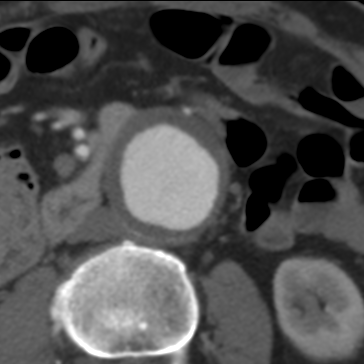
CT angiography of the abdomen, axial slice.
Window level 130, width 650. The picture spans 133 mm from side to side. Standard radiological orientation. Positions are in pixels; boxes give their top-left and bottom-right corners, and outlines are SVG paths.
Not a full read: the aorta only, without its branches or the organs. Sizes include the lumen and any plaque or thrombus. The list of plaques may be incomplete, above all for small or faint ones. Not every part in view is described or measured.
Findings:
Abdominal aorta x1=103 y1=107 x2=233 y2=236: aneurysmal dilatation, diameter about 47 mm. Contrast-filled lumen: outline M161 125L192 138L216 165L213 204L198 223L186 229L140 219L125 202L122 167L127 146L139 134Z, near 250 HU. Non-calcified wall material: (x=200, y=131), nearly circumferential, about 20 HU.
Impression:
Aneurysm of the abdominal aorta. Non-calcified plaque or thrombus.